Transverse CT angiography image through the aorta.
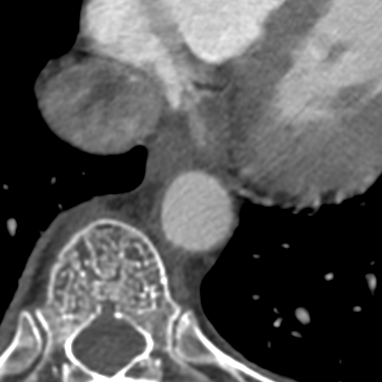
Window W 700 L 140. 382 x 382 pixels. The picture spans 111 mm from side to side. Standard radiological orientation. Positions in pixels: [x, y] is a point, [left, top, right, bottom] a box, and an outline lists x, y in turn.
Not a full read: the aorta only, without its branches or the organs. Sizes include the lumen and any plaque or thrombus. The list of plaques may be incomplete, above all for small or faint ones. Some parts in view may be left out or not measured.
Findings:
Aorta outline [184, 173, 207, 175, 226, 192, 228, 225, 207, 248, 177, 246, 163, 230, 167, 190]: no aneurysm, dissection or stenosis, measuring 23 by 19 mm.
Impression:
No aneurysm, dissection or stenosis here.